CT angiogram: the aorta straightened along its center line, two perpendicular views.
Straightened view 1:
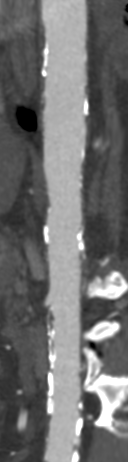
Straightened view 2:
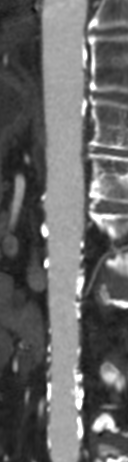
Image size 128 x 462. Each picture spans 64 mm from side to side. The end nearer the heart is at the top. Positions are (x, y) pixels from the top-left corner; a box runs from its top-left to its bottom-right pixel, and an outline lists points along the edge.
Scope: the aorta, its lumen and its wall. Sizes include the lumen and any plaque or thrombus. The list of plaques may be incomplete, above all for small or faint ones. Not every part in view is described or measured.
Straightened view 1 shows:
Aorta from the descending thoracic part to the abdominal part (39, 0)-(88, 461): not aneurysmal, dissected or narrowed, greatest width here about 22 mm. Non-calcified wall material: (42, 39). Calcified plaque: (44, 73); (46, 230); (50, 380); (79, 425); (81, 246); (86, 106).
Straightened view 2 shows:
Aorta from the descending thoracic part to the abdominal part (38, 0)-(87, 461): not aneurysmal, dissected or narrowed, greatest width here about 22 mm. Calcified plaque: (79, 403); (80, 281); (80, 432).
IMPRESSION
No aneurysm, dissection or stenosis here. Atherosclerosis, with calcified plaque and non-calcified plaque or thrombus.